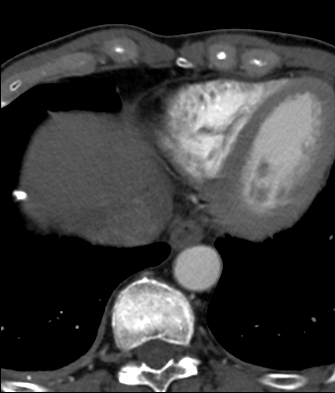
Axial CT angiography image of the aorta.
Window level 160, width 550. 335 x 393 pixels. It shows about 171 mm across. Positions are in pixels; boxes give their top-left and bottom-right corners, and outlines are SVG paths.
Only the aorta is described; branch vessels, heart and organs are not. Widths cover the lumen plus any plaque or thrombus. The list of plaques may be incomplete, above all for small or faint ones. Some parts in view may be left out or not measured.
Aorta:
Aorta outline M194 246L211 249L218 260V274L208 286L201 289H191L185 286L176 274L178 257L185 250Z: not aneurysmal, dissected or narrowed, diameter about 22 mm.
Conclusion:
No aneurysm, dissection or stenosis here.